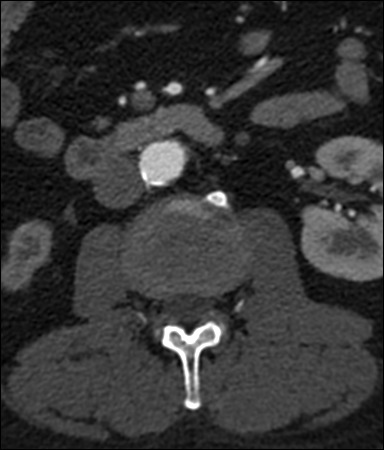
Axial CT angiography image of the abdomen.
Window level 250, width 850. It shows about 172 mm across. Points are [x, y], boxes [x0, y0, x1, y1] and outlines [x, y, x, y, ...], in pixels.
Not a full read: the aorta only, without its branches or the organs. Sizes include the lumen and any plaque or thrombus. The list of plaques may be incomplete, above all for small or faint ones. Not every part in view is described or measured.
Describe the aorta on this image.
Abdominal aorta outline [154, 143, 175, 143, 183, 153, 182, 168, 166, 186, 150, 186, 140, 178, 141, 155]: single lumen, without aneurysm or stenosis, 22 x 18 mm. Wall calcification: [144, 176], along the right posterior wall.